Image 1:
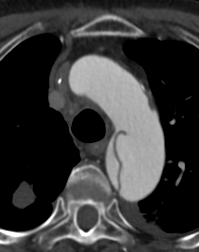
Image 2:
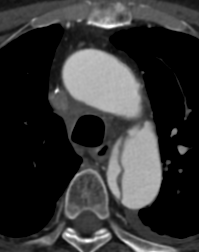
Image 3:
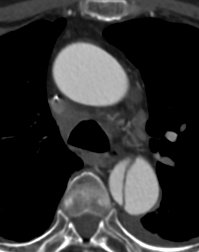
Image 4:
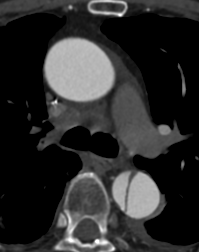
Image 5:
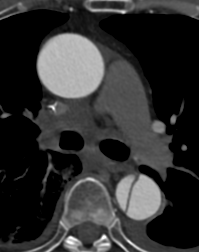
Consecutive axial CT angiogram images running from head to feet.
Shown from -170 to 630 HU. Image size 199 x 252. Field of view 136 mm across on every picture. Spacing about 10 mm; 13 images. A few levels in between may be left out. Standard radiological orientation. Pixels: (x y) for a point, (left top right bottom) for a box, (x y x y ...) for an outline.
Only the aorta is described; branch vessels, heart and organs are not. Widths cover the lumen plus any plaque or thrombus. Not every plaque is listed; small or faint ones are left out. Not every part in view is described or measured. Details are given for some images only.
Image 4. Ascending aorta (44 38 114 100): wider than usual, about 42 mm wide, cut at a slant. Descending aorta (112 172 159 217): dissected, with a true and a false lumen, 34 x 30 mm. True lumen: (119 188), along the right wall. False lumen: (143 197), on the left side, near 390 HU.
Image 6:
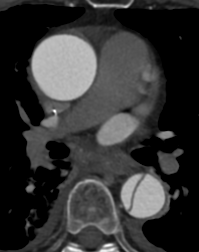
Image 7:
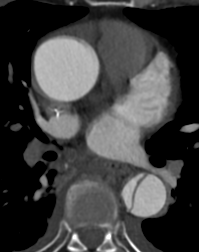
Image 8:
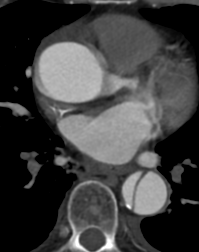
Image 8. Proximal ascending aorta (36 42 104 101): dilated, about 45 mm across. Descending aorta (122 172 166 213): dissection, diameter about 30 mm. True lumen: (128 189), along the right anterior wall. False lumen: (150 195), on the left side, near 360 HU. Calcified plaque: (128 206), on the right posterior side.
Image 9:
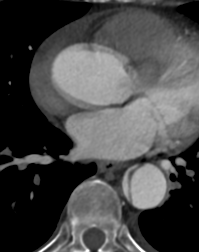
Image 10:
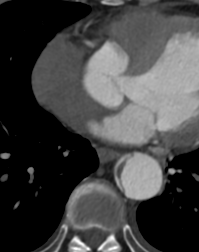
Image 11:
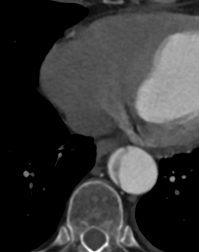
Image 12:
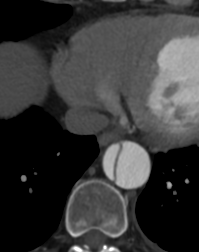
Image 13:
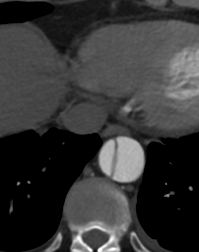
Image 11. Descending aorta (108 147 156 194): dissection, about 30 mm wide, cut at a slant. True lumen: (115 158), on the right side. False lumen: (137 172), about 370 HU.
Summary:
Dissection of the aortic arch and descending aorta, seen from images 1 to 13, widest on image 3 (short axis about 33 mm). Dilatation of the ascending aorta, seen from images 5 to 8. The ascending aorta is spared: Stanford type B. Aortic wall calcification.